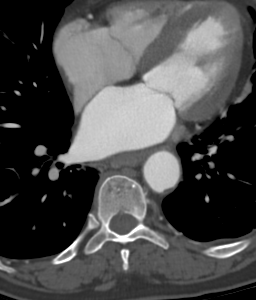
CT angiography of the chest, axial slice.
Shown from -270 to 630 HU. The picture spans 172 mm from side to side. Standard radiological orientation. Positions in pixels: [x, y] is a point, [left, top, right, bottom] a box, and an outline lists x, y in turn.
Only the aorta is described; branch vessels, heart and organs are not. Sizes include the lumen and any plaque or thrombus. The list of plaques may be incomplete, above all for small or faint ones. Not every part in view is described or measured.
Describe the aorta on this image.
Descending thoracic aorta: [143, 150, 180, 192]
- finding: single lumen, without aneurysm or stenosis
- size: measuring 29 by 26 mm